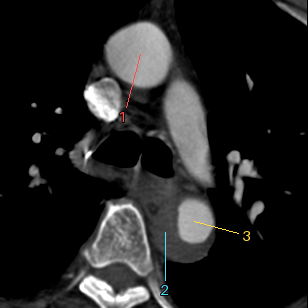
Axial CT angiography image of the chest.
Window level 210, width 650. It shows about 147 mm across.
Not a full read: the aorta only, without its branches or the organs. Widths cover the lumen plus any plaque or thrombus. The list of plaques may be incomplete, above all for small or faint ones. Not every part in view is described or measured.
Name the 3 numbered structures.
1. Lumen of the ascending aorta.
2. Wall thickening in the descending aorta.
3. Lumen of the descending aorta.
Non-enhancing wall thickening of the descending aorta.